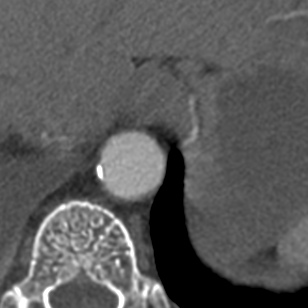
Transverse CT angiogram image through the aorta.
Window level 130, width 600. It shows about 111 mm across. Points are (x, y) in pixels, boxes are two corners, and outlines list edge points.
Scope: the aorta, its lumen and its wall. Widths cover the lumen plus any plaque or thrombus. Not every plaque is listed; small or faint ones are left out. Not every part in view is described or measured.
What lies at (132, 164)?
Contrast-filled lumen of the aorta.
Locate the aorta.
Outline (121, 133) (143, 133) (163, 155) (159, 182) (135, 199) (114, 195) (95, 174) (95, 161) (106, 143).
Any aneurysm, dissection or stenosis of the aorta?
Not aneurysmal, dissected or narrowed.
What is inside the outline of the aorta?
Contrast-filled lumen: near 210 HU. Calcified plaque: (99, 170), along the right wall.
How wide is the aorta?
Diameter about 24 mm.